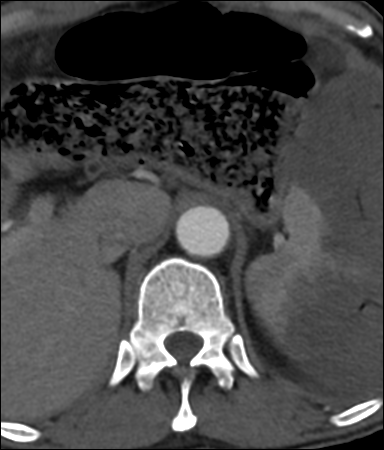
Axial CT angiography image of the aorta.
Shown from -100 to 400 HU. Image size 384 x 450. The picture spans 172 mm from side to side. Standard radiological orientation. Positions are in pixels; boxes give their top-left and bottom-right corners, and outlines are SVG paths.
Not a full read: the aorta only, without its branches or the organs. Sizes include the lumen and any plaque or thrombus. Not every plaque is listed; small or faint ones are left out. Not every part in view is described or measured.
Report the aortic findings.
Aorta outline M195 207L215 209L227 222V237L217 252L192 254L177 236V222L180 216Z: single lumen, without aneurysm or stenosis, about 22 mm across. Patent lumen: near 240 HU.